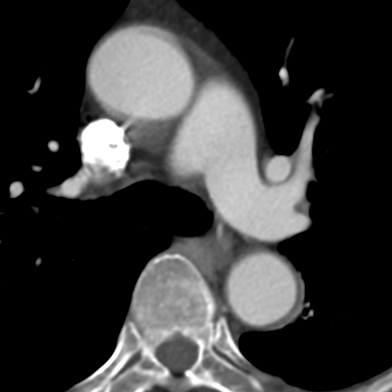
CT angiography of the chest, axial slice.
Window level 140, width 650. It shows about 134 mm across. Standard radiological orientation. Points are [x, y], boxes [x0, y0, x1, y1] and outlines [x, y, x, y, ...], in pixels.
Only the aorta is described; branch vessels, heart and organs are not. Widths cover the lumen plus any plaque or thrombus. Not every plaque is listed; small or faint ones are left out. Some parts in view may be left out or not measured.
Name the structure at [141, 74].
Patent lumen of the ascending aorta.
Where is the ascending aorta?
[89, 28, 192, 121].
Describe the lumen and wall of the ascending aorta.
Patent lumen: about 300 HU.
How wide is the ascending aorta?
About 34 mm across.
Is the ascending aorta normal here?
Single lumen, without aneurysm or stenosis.
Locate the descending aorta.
[228, 255, 303, 326].
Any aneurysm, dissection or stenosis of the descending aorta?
No aneurysm, dissection or stenosis.
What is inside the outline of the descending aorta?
Patent lumen: near 290 HU. Non-calcified plaque or thrombus: [294, 310], along the left wall.
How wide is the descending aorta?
Measuring 27 by 25 mm.